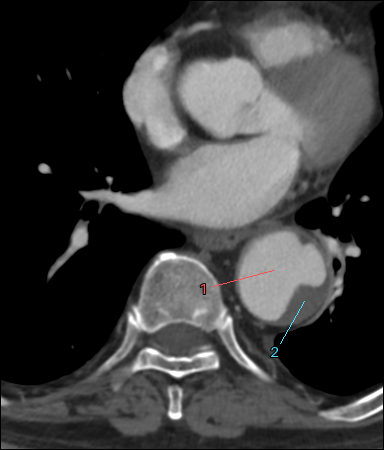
CT angiography of the chest, axial slice.
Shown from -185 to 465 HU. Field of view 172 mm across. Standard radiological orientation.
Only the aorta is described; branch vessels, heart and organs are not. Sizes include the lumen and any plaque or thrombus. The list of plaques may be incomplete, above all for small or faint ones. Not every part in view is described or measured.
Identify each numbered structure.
1. Patent lumen of the descending thoracic aorta.
2. Non-calcified wall material in the descending thoracic aorta.
Aneurysm of the descending thoracic aorta. Non-calcified plaque or thrombus.